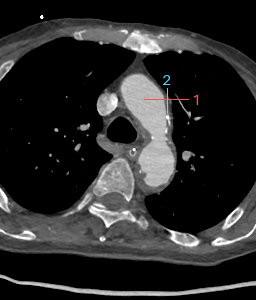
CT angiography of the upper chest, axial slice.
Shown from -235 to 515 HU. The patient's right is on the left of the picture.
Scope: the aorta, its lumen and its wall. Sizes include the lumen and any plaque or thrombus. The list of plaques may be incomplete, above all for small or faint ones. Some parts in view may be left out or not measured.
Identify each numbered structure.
1. Lumen of the aortic arch.
2. Wall calcification in the aortic arch.
No aneurysm, dissection or stenosis here. Calcified plaque.